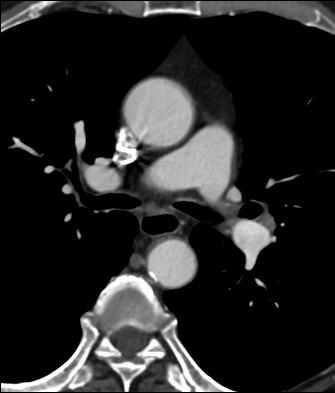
Transverse CT angiogram image through the chest.
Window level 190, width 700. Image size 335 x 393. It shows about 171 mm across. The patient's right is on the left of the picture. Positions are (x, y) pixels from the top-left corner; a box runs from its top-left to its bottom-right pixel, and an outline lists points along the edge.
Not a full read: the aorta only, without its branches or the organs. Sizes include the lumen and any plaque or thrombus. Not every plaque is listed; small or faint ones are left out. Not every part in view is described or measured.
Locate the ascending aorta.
(124, 79)-(192, 146).
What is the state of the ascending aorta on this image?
Single lumen, without aneurysm or stenosis.
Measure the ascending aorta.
About 34 mm across.
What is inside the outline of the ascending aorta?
Lumen: about 330 HU.
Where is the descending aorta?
(148, 240)-(194, 286).
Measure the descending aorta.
Diameter about 24 mm.
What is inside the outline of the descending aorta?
Lumen: near 350 HU. Calcified plaque: (152, 274), along the right posterior wall.
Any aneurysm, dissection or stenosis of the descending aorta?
Single lumen, without aneurysm or stenosis.